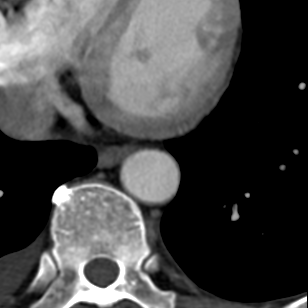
Transverse CT angiogram image through the chest.
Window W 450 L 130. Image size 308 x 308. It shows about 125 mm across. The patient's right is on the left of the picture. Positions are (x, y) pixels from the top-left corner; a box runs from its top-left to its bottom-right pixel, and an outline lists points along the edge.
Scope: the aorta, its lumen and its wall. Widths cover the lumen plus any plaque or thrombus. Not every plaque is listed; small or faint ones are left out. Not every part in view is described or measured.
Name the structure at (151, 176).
Lumen of the descending thoracic aorta.
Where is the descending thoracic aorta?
(122, 151)-(177, 201).
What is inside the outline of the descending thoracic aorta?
Lumen: near 210 HU.
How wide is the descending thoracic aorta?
23 x 20 mm.
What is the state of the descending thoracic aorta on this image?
No aneurysm, dissection or stenosis.